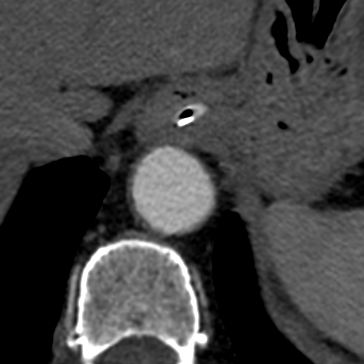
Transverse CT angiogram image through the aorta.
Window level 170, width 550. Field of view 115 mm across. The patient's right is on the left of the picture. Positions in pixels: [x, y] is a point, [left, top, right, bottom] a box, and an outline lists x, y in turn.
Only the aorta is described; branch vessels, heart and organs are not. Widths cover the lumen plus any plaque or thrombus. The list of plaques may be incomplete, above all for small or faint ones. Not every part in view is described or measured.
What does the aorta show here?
Aorta: [134, 149, 212, 231]
- finding: single lumen, without aneurysm or stenosis
- size: diameter about 25 mm